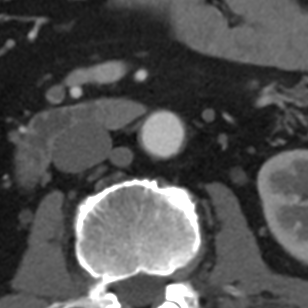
Axial CT angiography image of the abdomen.
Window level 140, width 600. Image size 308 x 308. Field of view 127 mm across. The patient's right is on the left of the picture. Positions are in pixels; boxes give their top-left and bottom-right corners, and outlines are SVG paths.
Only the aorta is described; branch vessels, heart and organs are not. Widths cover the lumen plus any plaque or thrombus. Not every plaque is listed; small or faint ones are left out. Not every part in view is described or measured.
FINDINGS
Abdominal aorta x1=143 y1=113 x2=182 y2=155: no aneurysm, dissection or stenosis, diameter about 17 mm.
Conclusion:
No aneurysm, dissection or stenosis here.